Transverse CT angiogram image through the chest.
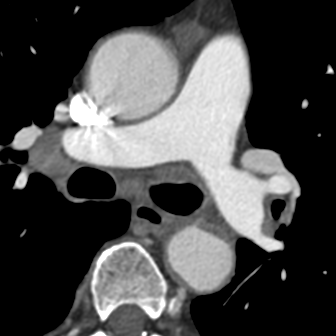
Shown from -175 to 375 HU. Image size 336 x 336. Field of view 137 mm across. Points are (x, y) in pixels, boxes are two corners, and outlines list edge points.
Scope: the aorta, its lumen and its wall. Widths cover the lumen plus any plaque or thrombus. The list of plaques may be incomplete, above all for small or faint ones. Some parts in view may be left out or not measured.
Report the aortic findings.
Ascending aorta outline (122, 34) (141, 34) (154, 39) (176, 69) (176, 81) (169, 97) (156, 109) (138, 117) (123, 117) (102, 111) (90, 92) (93, 59) (103, 44): slightly wide (borderline), with no dissection or stenosis, diameter about 35 mm. Contrast-filled lumen: about 230 HU.
Descending thoracic aorta outline (193, 225) (207, 225) (220, 231) (233, 251) (230, 273) (218, 286) (207, 291) (185, 288) (172, 276) (167, 265) (170, 242) (182, 230): not aneurysmal, dissected or narrowed, 27 x 27 mm. Non-calcified plaque or thrombus: (179, 279), on the right posterior side; (213, 231), on the left anterior side.